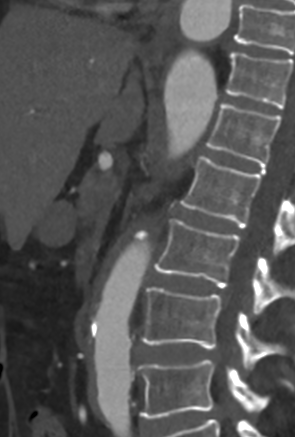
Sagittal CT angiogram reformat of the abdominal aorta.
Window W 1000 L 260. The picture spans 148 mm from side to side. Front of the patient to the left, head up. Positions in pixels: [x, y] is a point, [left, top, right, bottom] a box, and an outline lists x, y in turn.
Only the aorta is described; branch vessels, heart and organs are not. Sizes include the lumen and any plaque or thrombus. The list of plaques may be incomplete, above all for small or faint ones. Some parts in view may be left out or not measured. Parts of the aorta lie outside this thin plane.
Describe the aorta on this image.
Descending thoracic aorta [162, 0, 232, 44]: single lumen, without aneurysm or stenosis, cut off-center by this plane. Patent lumen: outline [185, 0, 232, 0, 228, 26, 209, 40, 198, 41, 189, 38, 183, 33, 180, 24, 180, 14], near 370 HU. Non-calcified plaque or thrombus: [173, 17]; [212, 42].
Aorta from the diaphragm to the abdominal part [151, 51, 216, 179]: wider than usual in the abdominal part, up to about 26 mm wide on this picture. Patent lumen: outline [187, 51, 195, 51, 197, 54, 188, 55, 186, 59, 198, 60, 202, 57, 211, 66, 216, 100, 201, 134, 191, 147, 174, 155, 169, 149, 171, 137, 167, 123, 164, 91, 167, 76, 173, 64, 181, 54], about 360 HU. Non-calcified plaque or thrombus: outline [158, 115, 166, 116, 170, 137, 168, 149, 174, 156, 187, 151, 202, 133, 205, 134, 200, 146, 194, 149, 194, 156, 184, 166, 184, 172, 172, 179, 162, 179, 154, 167, 156, 163, 152, 155, 160, 138, 156, 135, 160, 128].
Abdominal aorta outline [146, 213, 158, 222, 154, 226, 158, 230, 152, 236, 155, 242, 149, 247, 150, 259, 127, 325, 129, 364, 135, 371, 127, 397, 133, 404, 91, 408, 84, 324, 96, 293, 93, 282, 110, 247, 120, 240, 116, 238]: single lumen, without aneurysm or stenosis, greatest width here about 22 mm. Patent lumen: outline [139, 240, 146, 243, 148, 261, 127, 318, 127, 334, 130, 339, 128, 405, 126, 408, 101, 408, 97, 399, 99, 390, 94, 359, 95, 337, 100, 325, 98, 310, 105, 284, 116, 262, 131, 244, 136, 244]. Non-calcified plaque or thrombus: outline [87, 321, 91, 322, 91, 336, 94, 338, 93, 359, 98, 390, 96, 397, 98, 408, 92, 407, 87, 392, 91, 374, 85, 366, 87, 336, 84, 324]; outline [146, 213, 158, 222, 154, 226, 158, 230, 152, 236, 154, 242, 148, 247, 142, 238, 135, 237, 137, 242, 131, 243, 115, 262, 104, 284, 98, 309, 88, 319, 87, 313, 96, 293, 93, 282, 100, 275, 110, 247]. Wall calcification: [94, 329].